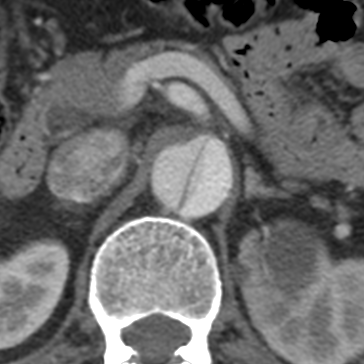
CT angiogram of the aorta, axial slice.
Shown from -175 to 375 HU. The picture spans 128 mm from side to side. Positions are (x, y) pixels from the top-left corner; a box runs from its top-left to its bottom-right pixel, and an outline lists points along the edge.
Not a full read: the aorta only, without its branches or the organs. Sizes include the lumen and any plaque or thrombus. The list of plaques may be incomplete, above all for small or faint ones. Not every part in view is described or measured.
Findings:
Aorta outline (177, 135) (218, 139) (226, 149) (231, 167) (228, 194) (212, 210) (199, 216) (181, 216) (154, 191) (156, 152): dissection, about 28 mm across. True lumen: (170, 172), along the right wall, about 210 HU. False lumen: outline (201, 137) (218, 139) (224, 145) (231, 185) (228, 194) (212, 210) (199, 216) (181, 216) (179, 210) (194, 189) (190, 183) (204, 149) (200, 145), along the left wall, near 250 HU. Non-calcified plaque or thrombus: outline (177, 135) (189, 135) (192, 140) (186, 145) (164, 146) (168, 139), on the anterior side.
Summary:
Dissection of the aorta.